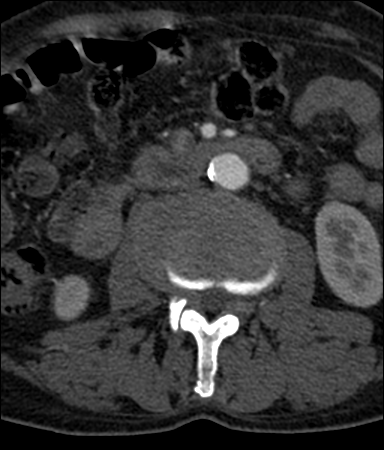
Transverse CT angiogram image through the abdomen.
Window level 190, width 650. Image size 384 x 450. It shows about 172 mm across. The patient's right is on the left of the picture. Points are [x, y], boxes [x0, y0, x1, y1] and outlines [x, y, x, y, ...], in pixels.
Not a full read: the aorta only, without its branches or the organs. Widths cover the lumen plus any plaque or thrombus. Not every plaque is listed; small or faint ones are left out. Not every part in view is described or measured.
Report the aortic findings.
Abdominal aorta [207, 152, 248, 191]: no aneurysm, dissection or stenosis, 19 x 18 mm. Contrast-filled lumen: outline [227, 154, 237, 156, 246, 166, 246, 181, 236, 188, 228, 188, 217, 182, 216, 156], near 290 HU. Calcified plaque: [210, 172], along the right wall.